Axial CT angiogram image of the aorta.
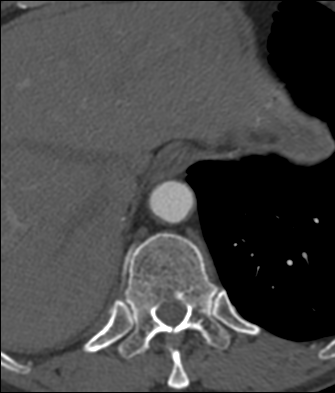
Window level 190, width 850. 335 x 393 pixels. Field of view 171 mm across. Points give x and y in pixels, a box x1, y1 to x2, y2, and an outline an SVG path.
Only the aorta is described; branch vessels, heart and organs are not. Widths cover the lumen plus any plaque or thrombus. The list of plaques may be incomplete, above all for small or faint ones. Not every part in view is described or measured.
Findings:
Aorta outline M164 182L181 183L192 193V205L177 222H161L152 211L151 195Z: not aneurysmal, dissected or narrowed, measuring 23 by 20 mm.
Summary:
No aneurysm, dissection or stenosis here.